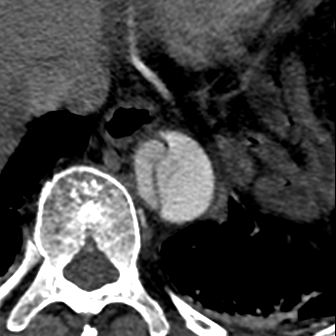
Transverse CT angiography image through the chest.
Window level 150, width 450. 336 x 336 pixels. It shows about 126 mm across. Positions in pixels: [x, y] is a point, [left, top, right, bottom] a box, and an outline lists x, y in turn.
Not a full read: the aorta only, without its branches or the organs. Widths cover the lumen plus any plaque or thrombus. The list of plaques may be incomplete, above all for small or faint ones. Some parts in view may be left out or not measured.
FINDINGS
Descending aorta [136, 133, 212, 221]: dissection, about 28 mm wide, cut at a slant. True lumen: [143, 170], along the right wall, about 210 HU. False lumen: [191, 184], along the left wall, near 240 HU.
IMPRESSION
Dissection of the descending aorta.